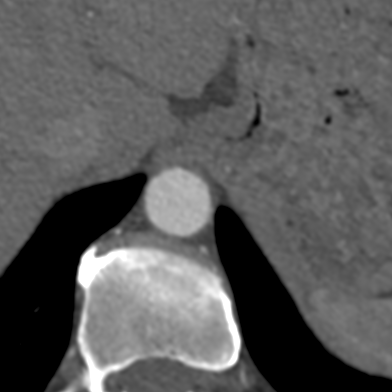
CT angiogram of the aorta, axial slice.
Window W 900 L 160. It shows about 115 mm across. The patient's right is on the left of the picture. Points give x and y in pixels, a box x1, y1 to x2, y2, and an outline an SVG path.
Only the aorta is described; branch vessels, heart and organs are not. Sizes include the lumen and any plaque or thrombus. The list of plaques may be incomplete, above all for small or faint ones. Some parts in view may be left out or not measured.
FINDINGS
Aorta x1=147 y1=170 x2=210 y2=235: normal, measuring 20 by 19 mm. Lumen: near 320 HU.
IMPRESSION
Normal aorta here.